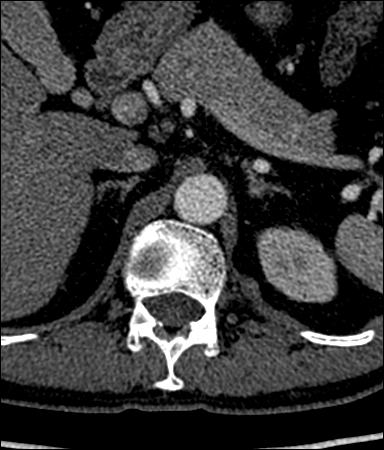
Transverse CT angiogram image through the aorta.
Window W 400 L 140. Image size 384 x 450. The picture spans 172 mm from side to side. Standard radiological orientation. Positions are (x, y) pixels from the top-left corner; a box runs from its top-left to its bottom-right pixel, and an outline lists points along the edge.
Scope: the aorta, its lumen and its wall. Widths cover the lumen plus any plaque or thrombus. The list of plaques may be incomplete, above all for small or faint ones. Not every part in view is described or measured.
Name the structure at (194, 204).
Contrast-filled lumen of the aorta.
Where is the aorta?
(176, 174)-(225, 222).
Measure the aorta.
Diameter about 23 mm.
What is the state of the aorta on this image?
No aneurysm, dissection or stenosis.
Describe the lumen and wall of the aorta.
Contrast-filled lumen: near 200 HU.